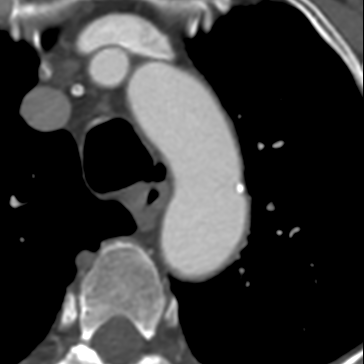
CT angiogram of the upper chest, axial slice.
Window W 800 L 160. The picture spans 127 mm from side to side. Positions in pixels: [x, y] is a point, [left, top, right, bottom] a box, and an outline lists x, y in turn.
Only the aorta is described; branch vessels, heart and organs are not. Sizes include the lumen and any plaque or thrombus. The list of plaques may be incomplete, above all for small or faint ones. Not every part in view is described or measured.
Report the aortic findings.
Aortic arch outline [151, 63, 161, 63, 184, 75, 207, 94, 230, 138, 238, 177, 244, 185, 240, 235, 213, 268, 201, 272, 184, 272, 174, 266, 164, 247, 164, 227, 177, 193, 177, 177, 172, 160, 148, 134, 131, 98, 133, 77]: single lumen, without aneurysm or stenosis, cut lengthwise, about 26 mm wide. Contrast-filled lumen: about 340 HU. Wall calcification: [240, 188].